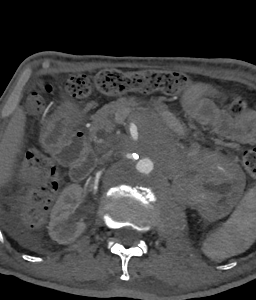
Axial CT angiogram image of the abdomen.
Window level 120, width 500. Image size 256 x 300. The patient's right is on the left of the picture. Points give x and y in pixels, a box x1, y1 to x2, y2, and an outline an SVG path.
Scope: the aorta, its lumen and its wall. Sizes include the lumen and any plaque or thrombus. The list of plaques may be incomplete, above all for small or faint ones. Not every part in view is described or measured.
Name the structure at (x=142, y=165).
Lumen of the abdominal aorta.
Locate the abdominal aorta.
x1=137 y1=159 x2=152 y2=172.
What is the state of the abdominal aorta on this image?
Single lumen, without aneurysm or stenosis.
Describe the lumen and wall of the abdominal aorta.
Lumen: about 220 HU.